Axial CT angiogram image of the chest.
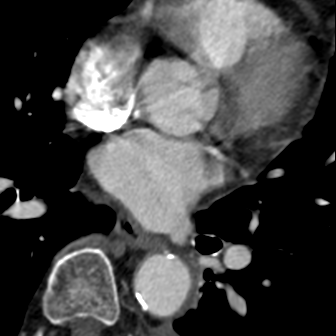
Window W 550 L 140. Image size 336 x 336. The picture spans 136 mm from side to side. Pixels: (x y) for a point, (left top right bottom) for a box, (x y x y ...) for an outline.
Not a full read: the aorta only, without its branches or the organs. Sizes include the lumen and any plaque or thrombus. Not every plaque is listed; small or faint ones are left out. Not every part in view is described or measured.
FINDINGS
Proximal ascending aorta outline (154 60 183 60 197 65 217 92 216 109 201 129 179 134 167 131 150 117 137 92 137 82): no aneurysm, dissection or stenosis, short axis about 28 mm (oblique cut). Lumen: about 240 HU.
Descending thoracic aorta outline (162 253 184 256 196 265 199 291 194 305 188 311 166 316 154 315 144 310 135 297 134 279 140 265 149 256): not aneurysmal, dissected or narrowed, diameter about 27 mm. Lumen: outline (165 253 169 261 184 263 188 267 191 271 191 286 186 298 172 315 159 316 154 311 149 311 149 305 142 294 135 291 134 279 140 265 149 256). Non-calcified wall material: outline (185 258 196 265 199 291 194 305 188 311 178 313 192 286 192 271 185 263), on the left side. Calcified plaque: (138 296), along the right posterior wall; (170 256), on the anterior side.
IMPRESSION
No aneurysm, dissection or stenosis here. Atherosclerosis, with calcified and non-calcified wall material.